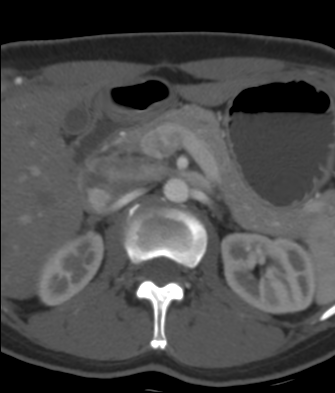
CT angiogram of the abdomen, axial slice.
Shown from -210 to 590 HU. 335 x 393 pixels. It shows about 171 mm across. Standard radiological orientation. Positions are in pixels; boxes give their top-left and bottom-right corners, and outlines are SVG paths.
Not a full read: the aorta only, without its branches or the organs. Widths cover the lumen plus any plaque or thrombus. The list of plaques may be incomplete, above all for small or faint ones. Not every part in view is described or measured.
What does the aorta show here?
Abdominal aorta x1=165 y1=179 x2=186 y2=199: not aneurysmal, dissected or narrowed, about 11 mm across. Contrast-filled lumen: near 290 HU.